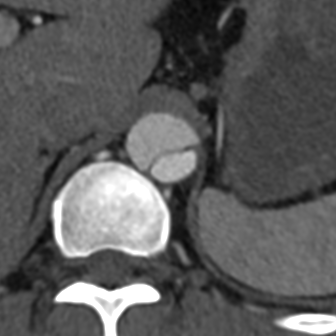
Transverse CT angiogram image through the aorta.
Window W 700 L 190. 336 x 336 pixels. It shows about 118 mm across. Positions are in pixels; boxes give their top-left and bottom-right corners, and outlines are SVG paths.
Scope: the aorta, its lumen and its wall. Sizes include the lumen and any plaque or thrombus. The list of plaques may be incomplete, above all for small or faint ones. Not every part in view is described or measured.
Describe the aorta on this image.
Aorta x1=128 y1=113 x2=196 y2=181: dissection, with two lumens, 26 x 22 mm. True lumen: outline M173 151H193L194 168L179 179L159 181L151 173V167L161 155Z, on the left posterior side. False lumen: outline M152 113L181 119L196 136V142L180 149H165L142 169L128 152V135Z, on the right anterior side, about 250 HU.